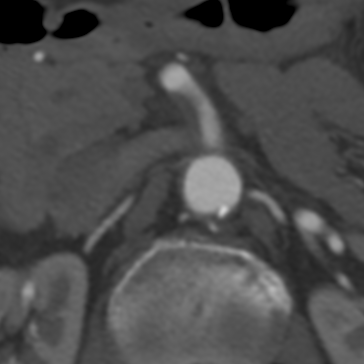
Axial CT angiography image of the aorta.
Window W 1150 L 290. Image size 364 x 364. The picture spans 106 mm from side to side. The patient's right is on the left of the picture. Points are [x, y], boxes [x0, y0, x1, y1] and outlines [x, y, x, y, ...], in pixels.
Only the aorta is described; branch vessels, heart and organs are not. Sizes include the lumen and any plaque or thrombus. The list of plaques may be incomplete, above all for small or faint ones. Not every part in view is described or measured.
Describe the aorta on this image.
Aorta: [184, 156, 241, 217]
- finding: no aneurysm, dissection or stenosis
- size: diameter about 18 mm
- calcified plaque: [223, 210], on the posterior side